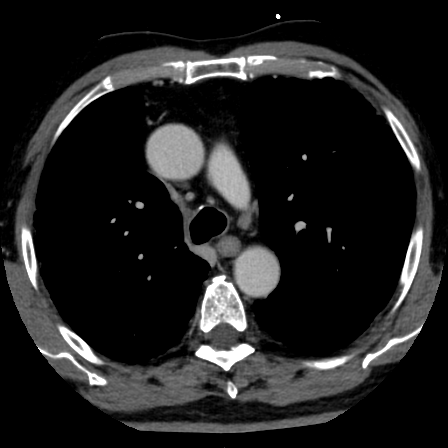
CT of the chest, axial slice.
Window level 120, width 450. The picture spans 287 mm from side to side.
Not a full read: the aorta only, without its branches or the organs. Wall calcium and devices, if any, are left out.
In view: ascending aorta and descending thoracic aorta.
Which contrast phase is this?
Contrast-enhanced, venous phase. Attenuation in the aorta is near 190 HU.
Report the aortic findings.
No aneurysm or dissection.